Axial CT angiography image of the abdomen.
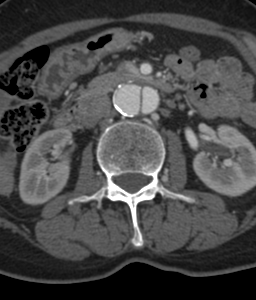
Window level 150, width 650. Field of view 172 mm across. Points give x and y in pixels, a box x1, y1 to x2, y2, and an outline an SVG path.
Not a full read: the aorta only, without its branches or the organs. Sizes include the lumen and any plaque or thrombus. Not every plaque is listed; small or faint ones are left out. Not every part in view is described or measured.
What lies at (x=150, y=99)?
True lumen of the abdominal aorta.
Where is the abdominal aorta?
x1=112 y1=80 x2=158 y2=116.
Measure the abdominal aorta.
32 x 24 mm.
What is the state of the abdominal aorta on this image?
Dissection, with two lumens.
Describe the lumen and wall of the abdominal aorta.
True lumen: outline M145 86L152 88L158 95L156 107L147 113L141 111L143 106V88Z, on the left side. False lumen: (x=128, y=98), on the right side, near 270 HU. Wall calcification: (x=118, y=109), along the right wall.